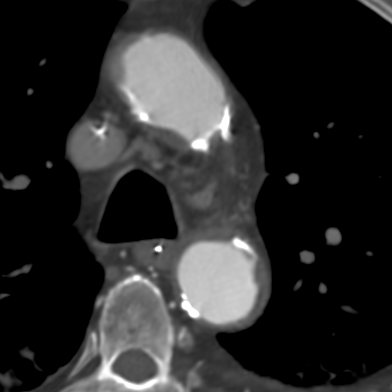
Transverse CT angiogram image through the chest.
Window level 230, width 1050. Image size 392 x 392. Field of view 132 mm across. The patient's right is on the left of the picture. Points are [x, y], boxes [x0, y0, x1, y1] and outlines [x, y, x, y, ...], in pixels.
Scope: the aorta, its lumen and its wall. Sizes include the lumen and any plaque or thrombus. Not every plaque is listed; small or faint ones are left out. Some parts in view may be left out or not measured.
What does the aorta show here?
Ascending aorta [106, 33, 229, 149]: no dissection or stenosis seen; the true width is hard to judge on this cut, about 32 mm wide, cut at a slant. Contrast-filled lumen: outline [158, 33, 183, 39, 221, 81, 223, 115, 211, 125, 207, 134, 195, 139, 189, 140, 172, 129, 147, 123, 148, 117, 130, 103, 126, 95, 128, 89, 118, 85, 120, 56, 142, 35]. Non-calcified plaque or thrombus: outline [118, 48, 122, 50, 119, 80, 116, 86, 109, 86, 106, 69, 112, 53], on the right side; outline [155, 126, 172, 130, 183, 138, 183, 142, 162, 137, 154, 131], on the posterior side. Calcified plaque: [225, 121], along the left posterior wall.
Descending aorta [170, 228, 271, 329]: mildly dilated, about 34 mm across. Contrast-filled lumen: [217, 277], about 510 HU. Non-calcified plaque or thrombus: outline [172, 266, 177, 267, 179, 297, 174, 297, 170, 288], on the right side; outline [210, 228, 230, 228, 231, 239, 198, 238, 200, 232], on the anterior side; outline [257, 248, 263, 250, 269, 262, 271, 288, 263, 306, 253, 313, 258, 294, 254, 279], on the left side. Calcified plaque: [193, 313], on the right posterior side; [239, 243], along the left anterior wall.